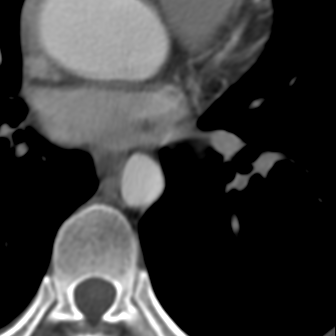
Transverse CT angiography image through the chest.
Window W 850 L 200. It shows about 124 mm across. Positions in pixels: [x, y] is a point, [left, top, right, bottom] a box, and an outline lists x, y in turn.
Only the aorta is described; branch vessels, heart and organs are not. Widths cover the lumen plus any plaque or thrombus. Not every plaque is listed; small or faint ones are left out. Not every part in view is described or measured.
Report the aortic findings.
Descending thoracic aorta outline [134, 156, 148, 158, 159, 168, 161, 175, 161, 190, 145, 205, 130, 205, 122, 193, 124, 171]: no aneurysm, dissection or stenosis, about 15 mm wide, cut at a slant. Lumen: near 350 HU.